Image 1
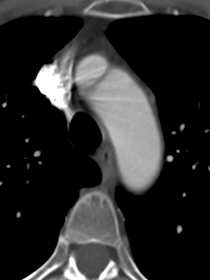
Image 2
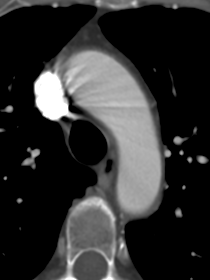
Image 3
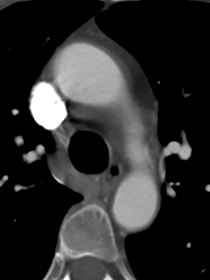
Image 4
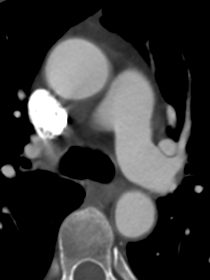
CT angiography of the aorta, axial stack going downward.
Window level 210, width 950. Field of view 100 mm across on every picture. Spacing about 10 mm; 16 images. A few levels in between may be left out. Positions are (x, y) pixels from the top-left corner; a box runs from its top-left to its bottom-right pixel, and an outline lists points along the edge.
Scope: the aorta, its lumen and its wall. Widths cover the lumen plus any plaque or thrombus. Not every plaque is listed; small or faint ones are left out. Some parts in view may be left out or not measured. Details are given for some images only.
Image 1. Aortic arch (91, 76)-(158, 186): no aneurysm, dissection or stenosis, seen along its length, about 22 mm in width.
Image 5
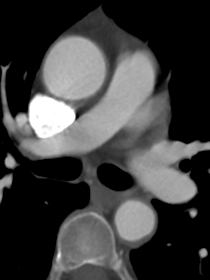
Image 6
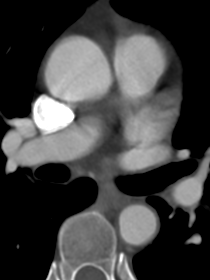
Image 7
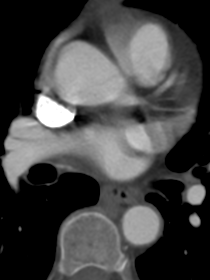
Image 6. Ascending aorta (47, 39)-(108, 99): not aneurysmal, dissected or narrowed, diameter about 30 mm. Descending thoracic aorta (121, 207)-(154, 243): no aneurysm, dissection or stenosis, about 17 mm across.
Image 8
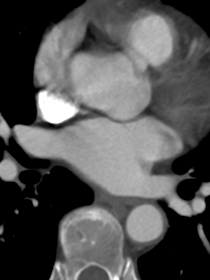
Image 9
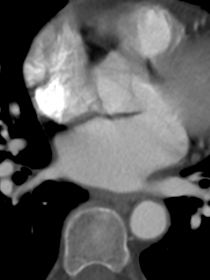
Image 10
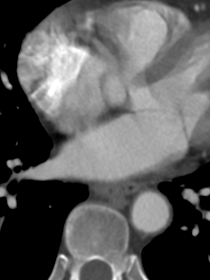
Image 8. Descending thoracic aorta (128, 206)-(161, 244): no aneurysm, dissection or stenosis, 19 x 16 mm.
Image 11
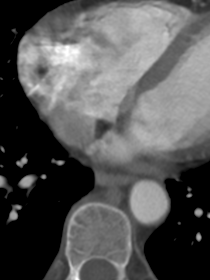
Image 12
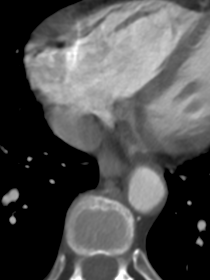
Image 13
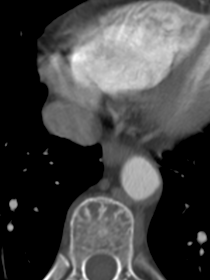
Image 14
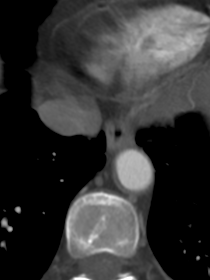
Image 12. Descending thoracic aorta (129, 169)-(163, 212): no aneurysm, dissection or stenosis, short axis about 16 mm (oblique cut).
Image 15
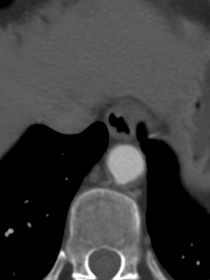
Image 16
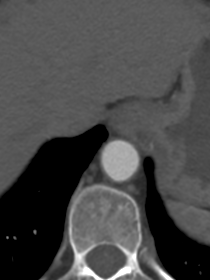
Image 16. Aorta (104, 142)-(137, 179): single lumen, without aneurysm or stenosis, diameter about 17 mm.
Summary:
No aneurysm, dissection or stenosis on these images. Atherosclerosis, with non-calcified plaque or thrombus.